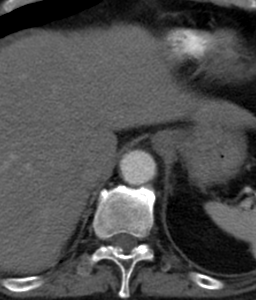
Axial CT angiography image of the chest.
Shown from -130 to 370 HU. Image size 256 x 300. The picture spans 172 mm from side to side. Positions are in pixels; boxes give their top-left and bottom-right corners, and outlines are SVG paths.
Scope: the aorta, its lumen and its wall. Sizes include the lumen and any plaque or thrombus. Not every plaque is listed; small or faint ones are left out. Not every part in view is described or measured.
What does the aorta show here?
Descending aorta outline M131 152H143L147 154L153 162V174L143 182L130 183L124 176L122 160Z: not aneurysmal, dissected or narrowed, about 22 mm across.